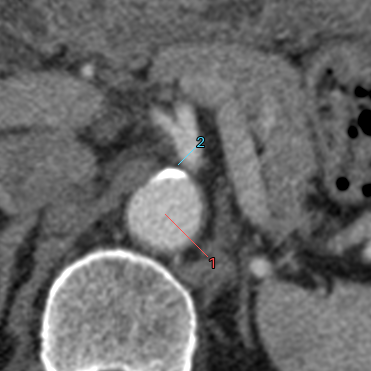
CT angiogram of the aorta, axial slice.
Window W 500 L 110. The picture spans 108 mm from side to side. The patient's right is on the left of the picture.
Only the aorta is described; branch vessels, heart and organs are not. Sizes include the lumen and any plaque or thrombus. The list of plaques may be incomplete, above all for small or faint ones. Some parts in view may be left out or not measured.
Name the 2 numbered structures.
1. Patent lumen of the aorta.
2. Wall calcification in the aorta.
No aneurysm, dissection or stenosis here. Atherosclerosis, with calcified plaque.